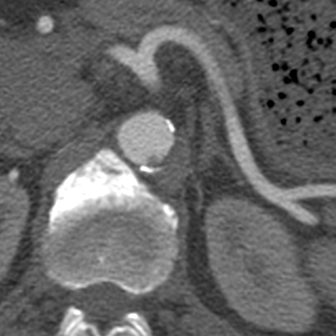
Transverse CT angiography image through the abdomen.
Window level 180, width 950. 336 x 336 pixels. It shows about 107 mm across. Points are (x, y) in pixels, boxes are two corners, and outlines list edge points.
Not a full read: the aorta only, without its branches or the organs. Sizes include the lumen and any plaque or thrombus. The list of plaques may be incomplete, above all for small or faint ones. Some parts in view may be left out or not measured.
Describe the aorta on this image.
Abdominal aorta: (119, 113)-(173, 173)
- finding: no aneurysm, dissection or stenosis
- size: measuring 19 by 17 mm
- contrast-filled lumen: near 340 HU
- wall calcification: (144, 168), on the posterior side; (171, 127), along the left anterior wall